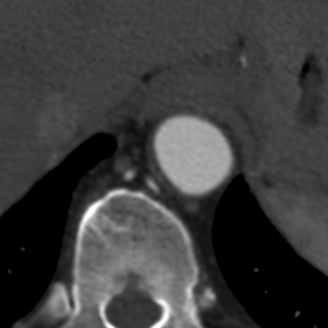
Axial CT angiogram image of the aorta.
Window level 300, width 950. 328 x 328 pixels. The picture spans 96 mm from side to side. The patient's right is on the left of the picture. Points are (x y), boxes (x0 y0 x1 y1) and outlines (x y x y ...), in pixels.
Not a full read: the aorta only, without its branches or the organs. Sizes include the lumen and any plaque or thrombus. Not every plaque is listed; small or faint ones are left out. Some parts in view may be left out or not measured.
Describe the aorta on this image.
[{"segment": "aorta", "location": "outline (183 112 198 112 214 119 226 131 232 147 228 175 214 189 198 196 183 196 167 189 155 177 148 161 148 147 155 131 167 119)", "finding": "single lumen, without aneurysm or stenosis", "size": "diameter about 24 mm", "contrast-filled lumen": "about 440 HU", "non-calcified wall material": "outline (150 147 173 189 167 189 155 177 148 161), on the right posterior side"}]